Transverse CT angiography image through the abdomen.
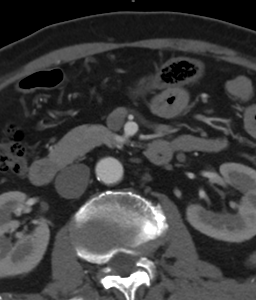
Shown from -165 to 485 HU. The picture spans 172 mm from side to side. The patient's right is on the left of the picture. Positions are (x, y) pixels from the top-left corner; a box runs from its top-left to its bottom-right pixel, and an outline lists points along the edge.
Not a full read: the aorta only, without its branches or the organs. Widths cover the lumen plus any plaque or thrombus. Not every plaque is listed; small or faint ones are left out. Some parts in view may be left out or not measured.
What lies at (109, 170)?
Lumen of the abdominal aorta.
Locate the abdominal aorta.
(96, 158)-(124, 185).
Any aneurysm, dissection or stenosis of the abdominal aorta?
Single lumen, without aneurysm or stenosis.
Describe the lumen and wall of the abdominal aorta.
Lumen: about 240 HU. Calcified plaque: (98, 178), on the right posterior side.
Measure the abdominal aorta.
20 x 18 mm.